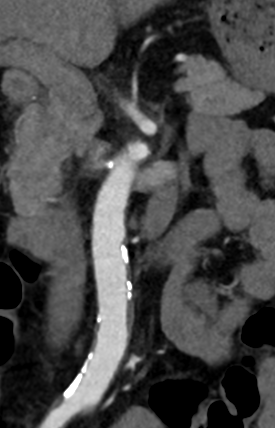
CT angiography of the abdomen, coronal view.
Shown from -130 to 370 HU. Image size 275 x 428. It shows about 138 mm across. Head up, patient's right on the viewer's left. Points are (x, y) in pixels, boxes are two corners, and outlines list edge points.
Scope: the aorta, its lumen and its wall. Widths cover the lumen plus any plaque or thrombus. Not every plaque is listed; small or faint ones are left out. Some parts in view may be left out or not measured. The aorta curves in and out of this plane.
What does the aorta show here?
Abdominal aorta outline (134, 145) (146, 155) (129, 160) (132, 175) (122, 209) (120, 243) (126, 247) (134, 306) (130, 337) (119, 367) (93, 410) (49, 410) (79, 377) (88, 352) (98, 343) (94, 329) (100, 323) (100, 303) (92, 247) (95, 208) (112, 172) (104, 164) (127, 156): single lumen, without aneurysm or stenosis, up to about 17 mm wide on this picture. Non-calcified wall material: (57, 403); (89, 408); outline (127, 301) (132, 301) (134, 306) (133, 324) (129, 330) (126, 328). Wall calcification: (74, 385); (90, 356); (99, 319); (110, 165); (124, 253); (129, 285).